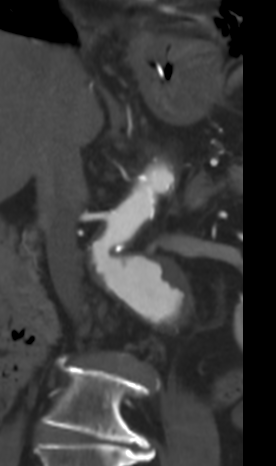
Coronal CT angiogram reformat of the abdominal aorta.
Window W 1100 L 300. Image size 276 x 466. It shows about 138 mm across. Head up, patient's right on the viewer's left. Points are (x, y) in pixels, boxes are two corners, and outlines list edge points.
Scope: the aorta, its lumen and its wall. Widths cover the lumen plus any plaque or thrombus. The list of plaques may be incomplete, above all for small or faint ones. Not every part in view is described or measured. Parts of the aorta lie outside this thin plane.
Findings:
Abdominal aorta outline (155, 166) (172, 166) (170, 170) (175, 179) (172, 182) (175, 187) (169, 193) (155, 194) (159, 204) (155, 217) (125, 248) (90, 250) (87, 247) (93, 244) (94, 234) (105, 230) (107, 212) (131, 195) (126, 192) (138, 185) (134, 182) (137, 174): single lumen, without aneurysm or stenosis, only partly in this plane. Lumen: outline (156, 166) (165, 166) (173, 180) (165, 185) (163, 193) (153, 197) (151, 217) (146, 218) (120, 245) (106, 245) (104, 250) (94, 250) (94, 241) (98, 241) (107, 228) (106, 216) (117, 209) (132, 194) (139, 180) (145, 181) (145, 174). Non-calcified wall material: (97, 237); (148, 221). Wall calcification: (118, 248); (143, 178).
Abdominal aorta (86, 246)-(189, 323): aneurysmal dilatation, only partly in this plane. Lumen: outline (94, 251) (107, 251) (112, 259) (122, 261) (132, 256) (141, 256) (157, 264) (160, 269) (160, 280) (168, 284) (171, 289) (176, 289) (181, 293) (180, 303) (176, 306) (176, 310) (167, 318) (152, 320) (132, 308) (106, 285) (103, 274) (97, 270). Non-calcified wall material: outline (90, 256) (93, 257) (97, 272) (105, 281) (104, 285) (99, 285) (91, 274) (91, 266) (87, 262); outline (143, 254) (163, 254) (166, 259) (172, 261) (176, 272) (188, 277) (186, 289) (181, 292) (176, 288) (171, 288) (161, 279) (159, 265) (143, 258); outline (183, 294) (187, 294) (189, 298) (187, 301) (189, 314) (183, 315) (181, 320) (169, 320) (163, 323) (163, 319) (172, 316) (177, 310).
IMPRESSION
Aneurysm of the abdominal aorta. Calcified plaque and non-calcified plaque or thrombus.